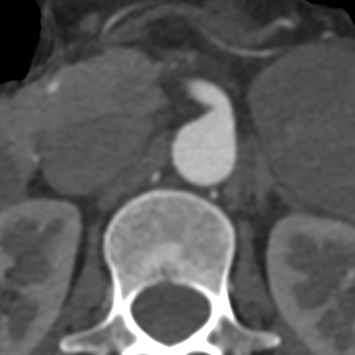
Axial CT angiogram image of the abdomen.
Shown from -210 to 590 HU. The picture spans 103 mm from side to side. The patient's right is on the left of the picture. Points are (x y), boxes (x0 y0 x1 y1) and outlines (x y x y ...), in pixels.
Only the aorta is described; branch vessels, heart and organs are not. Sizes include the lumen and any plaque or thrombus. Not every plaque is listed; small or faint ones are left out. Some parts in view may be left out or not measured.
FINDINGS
Abdominal aorta (172 107 235 184): unremarkable, about 18 mm wide, cut at a slant. Contrast-filled lumen: near 370 HU.
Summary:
Normal aorta here.